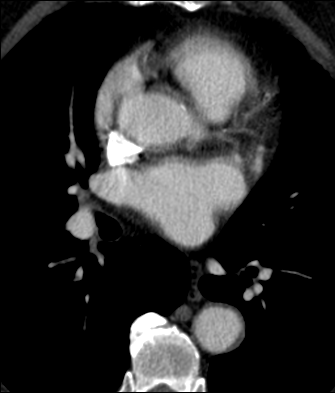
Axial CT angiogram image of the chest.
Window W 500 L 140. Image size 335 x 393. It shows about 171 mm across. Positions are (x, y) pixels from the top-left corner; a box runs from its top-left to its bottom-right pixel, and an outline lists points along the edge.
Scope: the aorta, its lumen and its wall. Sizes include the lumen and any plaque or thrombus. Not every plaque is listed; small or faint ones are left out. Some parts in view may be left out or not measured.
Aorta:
Proximal ascending aorta (118, 89)-(201, 144): no dissection or stenosis seen; the true width is hard to judge on this cut, short axis about 26 mm (oblique cut). Lumen: about 220 HU.
Descending thoracic aorta (197, 308)-(239, 349): single lumen, without aneurysm or stenosis, measuring 22 by 21 mm.
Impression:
No dissection or stenosis here.